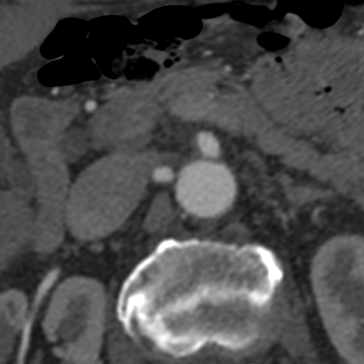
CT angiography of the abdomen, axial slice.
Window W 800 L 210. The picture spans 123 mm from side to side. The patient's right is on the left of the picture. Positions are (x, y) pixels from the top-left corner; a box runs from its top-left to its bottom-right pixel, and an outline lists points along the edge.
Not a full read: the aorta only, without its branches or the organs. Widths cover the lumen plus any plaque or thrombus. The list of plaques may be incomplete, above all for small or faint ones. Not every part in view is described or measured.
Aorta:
Abdominal aorta (177, 162)-(233, 215): no aneurysm, dissection or stenosis, measuring 19 by 18 mm.
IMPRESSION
No aneurysm, dissection or stenosis here.